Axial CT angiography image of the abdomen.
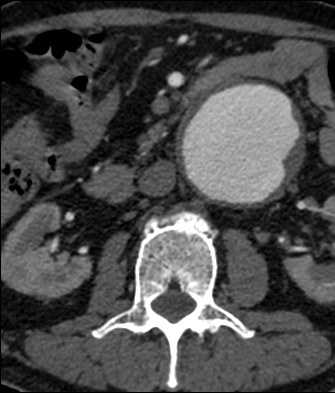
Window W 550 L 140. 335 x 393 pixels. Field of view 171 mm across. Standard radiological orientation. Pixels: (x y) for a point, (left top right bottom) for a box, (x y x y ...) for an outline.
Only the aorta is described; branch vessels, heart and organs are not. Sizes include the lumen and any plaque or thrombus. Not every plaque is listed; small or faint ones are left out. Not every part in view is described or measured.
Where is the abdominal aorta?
Outline (232 79 250 80 254 84 263 85 282 93 294 102 304 128 304 150 298 172 282 189 277 198 270 199 257 209 224 207 202 201 185 185 176 168 179 122 199 94).
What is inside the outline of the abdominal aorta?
Contrast-filled lumen: outline (246 84 263 85 282 93 290 102 290 114 296 123 298 136 281 160 283 176 279 184 266 197 257 201 233 202 208 195 189 177 185 163 186 157 183 154 183 139 190 122 211 96 223 92 225 89), near 220 HU. Non-calcified plaque or thrombus: (293 161), nearly circumferential, about 30 HU.
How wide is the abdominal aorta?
Measuring 68 by 65 mm.
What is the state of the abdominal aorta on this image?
Aneurysmal.